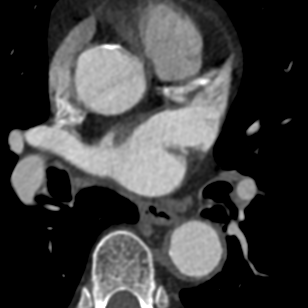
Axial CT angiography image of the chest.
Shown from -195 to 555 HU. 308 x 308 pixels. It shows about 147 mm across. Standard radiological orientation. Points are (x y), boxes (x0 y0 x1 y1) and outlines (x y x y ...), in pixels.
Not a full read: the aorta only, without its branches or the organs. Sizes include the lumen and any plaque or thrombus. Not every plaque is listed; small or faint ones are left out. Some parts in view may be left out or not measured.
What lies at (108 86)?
Lumen of the proximal ascending aorta.
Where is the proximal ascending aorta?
Outline (107 41 116 41 124 51 136 57 143 65 144 91 130 108 119 113 92 111 76 98 75 71 79 55).
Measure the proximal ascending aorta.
About 34 mm across.
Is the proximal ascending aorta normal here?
Single lumen, without aneurysm or stenosis.
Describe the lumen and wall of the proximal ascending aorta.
Lumen: about 330 HU. Wall calcification: (109 47), along the anterior wall.
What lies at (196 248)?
Lumen of the descending thoracic aorta.
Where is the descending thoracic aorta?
Outline (189 216 201 216 212 220 222 230 226 241 226 252 220 267 210 277 199 281 188 281 177 277 166 266 162 255 163 239 168 230 178 220).
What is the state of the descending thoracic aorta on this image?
Wider than usual; no dissection or stenosis.
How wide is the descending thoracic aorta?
About 31 mm across.
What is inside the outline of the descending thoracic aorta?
Lumen: outline (193 220 209 224 216 231 222 249 217 264 200 277 184 274 170 258 173 254 170 248 172 233 182 224). Non-calcified plaque or thrombus: (166 243), along the right anterior wall; (170 265), on the right posterior side; (221 235), along the left anterior wall.